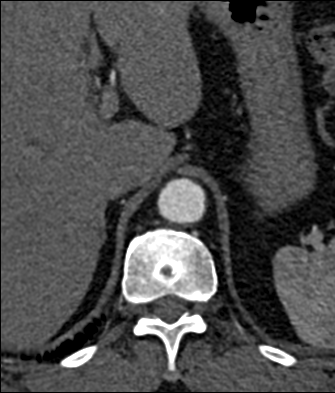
CT angiography of the aorta, axial slice.
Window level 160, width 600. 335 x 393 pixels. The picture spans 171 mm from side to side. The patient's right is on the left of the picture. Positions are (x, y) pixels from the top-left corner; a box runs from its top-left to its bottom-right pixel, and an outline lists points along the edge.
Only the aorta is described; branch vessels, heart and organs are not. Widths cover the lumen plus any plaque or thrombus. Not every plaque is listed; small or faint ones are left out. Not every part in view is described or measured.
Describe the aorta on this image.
Aorta (159, 179)-(203, 222): single lumen, without aneurysm or stenosis, about 23 mm across. Patent lumen: about 280 HU.